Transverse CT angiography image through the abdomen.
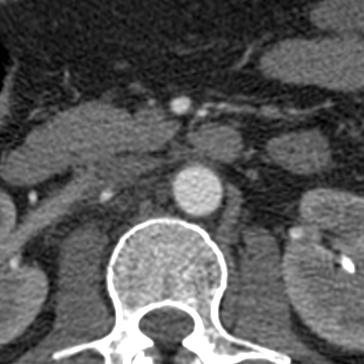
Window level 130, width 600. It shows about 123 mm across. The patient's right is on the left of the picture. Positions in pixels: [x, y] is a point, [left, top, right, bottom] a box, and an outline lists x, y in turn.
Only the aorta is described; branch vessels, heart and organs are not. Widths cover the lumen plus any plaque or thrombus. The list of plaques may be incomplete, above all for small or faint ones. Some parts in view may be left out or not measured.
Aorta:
Abdominal aorta [174, 166, 220, 214]: no aneurysm, dissection or stenosis, measuring 17 by 16 mm. Contrast-filled lumen: near 280 HU.
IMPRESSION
No aneurysm, dissection or stenosis here.